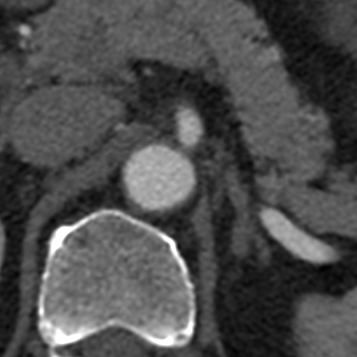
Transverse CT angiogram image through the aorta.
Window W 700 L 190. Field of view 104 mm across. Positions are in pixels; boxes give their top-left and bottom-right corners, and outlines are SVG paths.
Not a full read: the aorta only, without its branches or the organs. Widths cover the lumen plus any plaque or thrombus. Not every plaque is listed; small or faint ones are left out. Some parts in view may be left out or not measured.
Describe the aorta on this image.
[{"segment": "aorta", "location": "x1=127 y1=146 x2=190 y2=207", "finding": "single lumen, without aneurysm or stenosis", "size": "about 18 mm across"}]